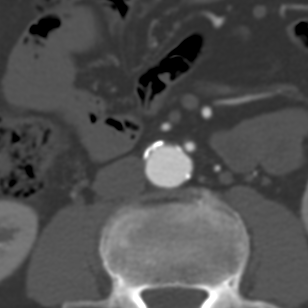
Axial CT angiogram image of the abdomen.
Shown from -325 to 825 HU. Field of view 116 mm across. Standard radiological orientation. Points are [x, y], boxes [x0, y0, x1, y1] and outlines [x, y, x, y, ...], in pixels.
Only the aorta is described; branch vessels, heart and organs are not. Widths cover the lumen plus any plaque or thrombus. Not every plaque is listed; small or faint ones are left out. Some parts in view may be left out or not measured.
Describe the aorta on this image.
Abdominal aorta [143, 140, 192, 187]: no aneurysm, dissection or stenosis, measuring 20 by 18 mm. Wall calcification: [146, 154], on the right side; [159, 143], on the right anterior side; [187, 175], on the left posterior side.